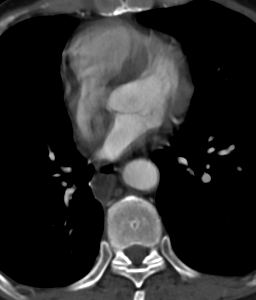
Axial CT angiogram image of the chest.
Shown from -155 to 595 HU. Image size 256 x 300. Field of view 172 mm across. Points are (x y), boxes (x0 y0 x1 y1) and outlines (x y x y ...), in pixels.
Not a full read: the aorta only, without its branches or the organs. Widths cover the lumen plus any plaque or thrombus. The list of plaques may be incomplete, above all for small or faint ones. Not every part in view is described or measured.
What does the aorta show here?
Descending thoracic aorta: outline (139 159 148 160 157 171 156 182 148 189 140 189 131 186 124 179 125 167 130 162)
- finding: single lumen, without aneurysm or stenosis
- size: 24 x 20 mm
- lumen: near 330 HU